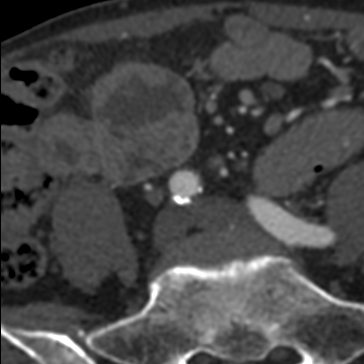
Transverse CT angiography image through the lower abdomen.
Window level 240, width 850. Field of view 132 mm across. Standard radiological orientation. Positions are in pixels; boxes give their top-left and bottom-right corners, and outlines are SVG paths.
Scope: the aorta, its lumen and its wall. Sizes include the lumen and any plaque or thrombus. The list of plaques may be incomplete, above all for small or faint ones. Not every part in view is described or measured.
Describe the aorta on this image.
Right iliac artery x1=169 y1=171 x2=198 y2=196: not aneurysmal, dissected or narrowed, short axis about 10 mm (oblique cut). Patent lumen: near 350 HU.